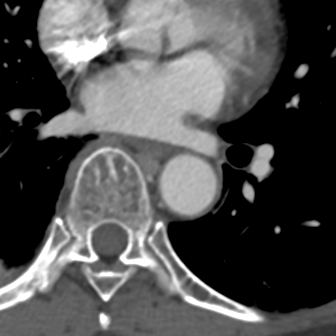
Transverse CT angiography image through the chest.
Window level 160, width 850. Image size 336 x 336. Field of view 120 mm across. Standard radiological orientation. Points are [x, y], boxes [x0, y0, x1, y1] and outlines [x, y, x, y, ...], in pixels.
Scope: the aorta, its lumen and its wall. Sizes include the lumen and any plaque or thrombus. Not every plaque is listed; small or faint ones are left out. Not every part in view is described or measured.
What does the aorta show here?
Descending aorta: [162, 156, 214, 212]
- finding: no aneurysm, dissection or stenosis
- size: measuring 20 by 19 mm
- lumen: near 340 HU